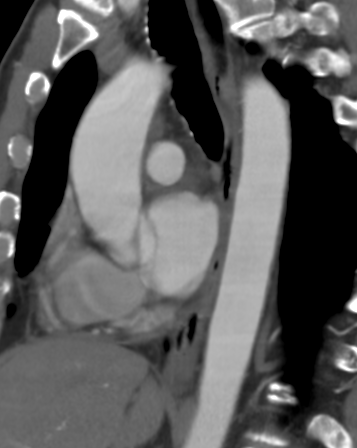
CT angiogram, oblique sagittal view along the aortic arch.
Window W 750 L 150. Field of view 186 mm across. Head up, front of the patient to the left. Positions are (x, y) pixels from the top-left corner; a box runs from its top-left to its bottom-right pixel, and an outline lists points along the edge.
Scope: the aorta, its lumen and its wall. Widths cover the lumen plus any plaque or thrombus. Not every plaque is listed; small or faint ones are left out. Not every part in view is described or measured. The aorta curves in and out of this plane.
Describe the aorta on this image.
Ascending aorta outline (134, 59) (146, 64) (157, 64) (161, 68) (161, 74) (164, 74) (164, 81) (161, 83) (160, 92) (147, 124) (140, 153) (139, 197) (79, 197) (72, 174) (72, 154) (77, 131) (98, 94) (123, 70) (130, 60): borderline in width, below aneurysm size; no dissection or stenosis, up to about 35 mm wide on this picture.
Aorta from the descending thoracic part to the diaphragm outline (257, 79) (258, 81) (261, 79) (275, 92) (284, 108) (286, 121) (286, 172) (272, 256) (268, 265) (264, 295) (253, 339) (220, 445) (218, 447) (185, 447) (199, 410) (211, 321) (216, 309) (228, 253) (236, 192) (243, 161) (245, 89) (249, 83) (255, 82): not aneurysmal, dissected or narrowed, greatest width here about 24 mm.